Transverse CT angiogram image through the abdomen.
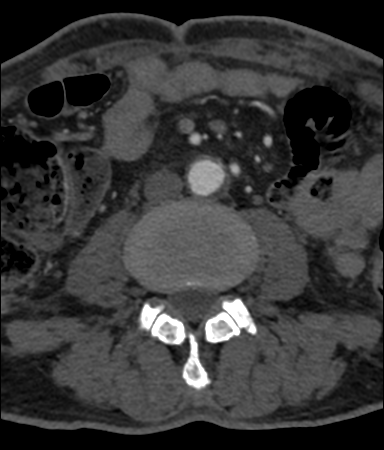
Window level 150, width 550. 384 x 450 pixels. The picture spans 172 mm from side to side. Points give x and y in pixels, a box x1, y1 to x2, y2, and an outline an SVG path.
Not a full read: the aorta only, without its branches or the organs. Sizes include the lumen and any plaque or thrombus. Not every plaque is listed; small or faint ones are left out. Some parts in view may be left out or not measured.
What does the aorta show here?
Abdominal aorta x1=186 y1=153 x2=228 y2=195: no aneurysm, dissection or stenosis, 20 x 19 mm. Patent lumen: (x=205, y=177), about 220 HU. Non-calcified plaque or thrombus: outline M200 153H215L221 156L228 166L227 185L218 194L212 195V192L224 178L221 167L208 159L189 164V161Z, on the left anterior side.